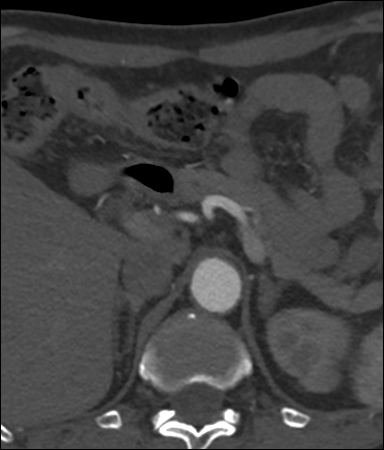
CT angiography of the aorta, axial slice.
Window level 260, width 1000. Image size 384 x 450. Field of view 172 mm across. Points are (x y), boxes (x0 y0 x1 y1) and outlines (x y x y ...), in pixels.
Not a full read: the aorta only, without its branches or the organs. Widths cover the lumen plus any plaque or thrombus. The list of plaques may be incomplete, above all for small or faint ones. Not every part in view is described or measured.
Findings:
Aorta (192 258 240 311): no aneurysm, dissection or stenosis, diameter about 23 mm.
Impression:
No aneurysm, dissection or stenosis here.